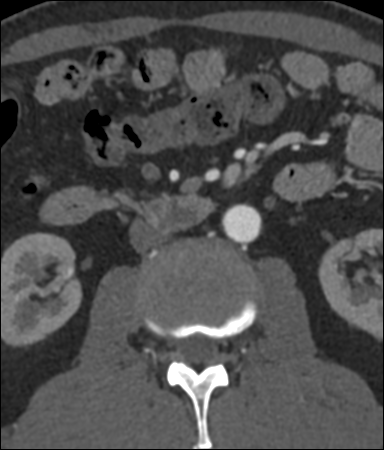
CT angiography of the abdomen, axial slice.
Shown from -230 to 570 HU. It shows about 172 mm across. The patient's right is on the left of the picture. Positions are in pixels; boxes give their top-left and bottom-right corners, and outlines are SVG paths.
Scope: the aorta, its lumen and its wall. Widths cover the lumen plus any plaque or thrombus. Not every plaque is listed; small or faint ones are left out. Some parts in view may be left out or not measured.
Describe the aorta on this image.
Abdominal aorta outline M237 206L251 207L258 214L257 234L250 240H235L225 230V215Z: no aneurysm, dissection or stenosis, 16 x 15 mm. Patent lumen: about 360 HU.